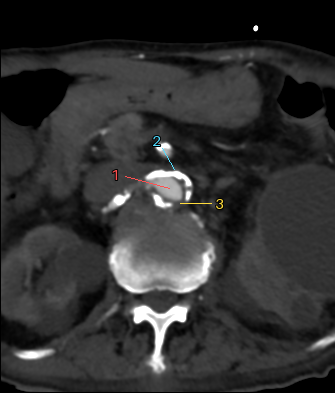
Transverse CT angiogram image through the abdomen.
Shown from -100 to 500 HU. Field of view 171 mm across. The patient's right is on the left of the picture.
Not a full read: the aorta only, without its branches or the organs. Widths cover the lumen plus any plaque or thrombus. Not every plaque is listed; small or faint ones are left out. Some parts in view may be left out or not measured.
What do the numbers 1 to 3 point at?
1. Lumen of the abdominal aorta.
2. Wall calcification in the abdominal aorta.
3. Non-calcified plaque or thrombus in the abdominal aorta.
Stenosis of the abdominal aorta. Aortic wall calcification.